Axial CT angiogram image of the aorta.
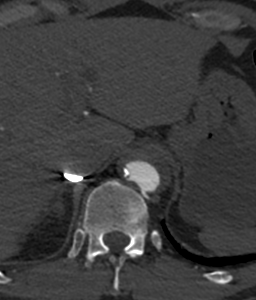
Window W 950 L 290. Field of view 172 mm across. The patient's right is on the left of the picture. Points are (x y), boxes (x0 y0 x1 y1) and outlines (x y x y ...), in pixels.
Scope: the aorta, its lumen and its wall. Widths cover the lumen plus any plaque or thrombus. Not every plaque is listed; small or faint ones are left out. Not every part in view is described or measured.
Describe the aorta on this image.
Aorta outline (134 149 148 150 158 155 169 165 171 181 148 194 143 194 134 181 128 180 124 176 125 163 123 155): non-enhancing wall thickening beside the lumen, 35 x 26 mm. Lumen: outline (132 161 146 162 155 169 159 176 159 183 154 190 146 191 145 194 143 194 136 182 127 179 130 175 130 171 126 164), on the right posterior side, taking 45% of the vessel's area. Wall thickening: (156 161), on the left anterior side. Wall calcification: (126 171), on the right side.